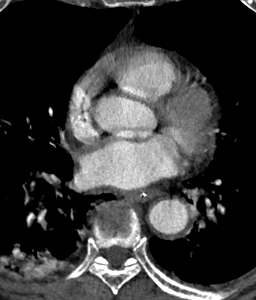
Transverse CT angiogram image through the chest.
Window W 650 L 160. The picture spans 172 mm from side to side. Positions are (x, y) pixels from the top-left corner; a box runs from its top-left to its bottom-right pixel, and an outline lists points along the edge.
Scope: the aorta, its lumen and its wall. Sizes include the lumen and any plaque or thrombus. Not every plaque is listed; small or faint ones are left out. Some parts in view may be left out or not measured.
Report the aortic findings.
Descending aorta outline (169, 199) (177, 199) (184, 202) (189, 207) (192, 214) (192, 222) (189, 229) (184, 234) (177, 237) (169, 237) (162, 234) (150, 221) (151, 210) (161, 201): single lumen, without aneurysm or stenosis, diameter about 27 mm. Lumen: (169, 218). Non-calcified plaque or thrombus: (186, 228), along the left posterior wall.